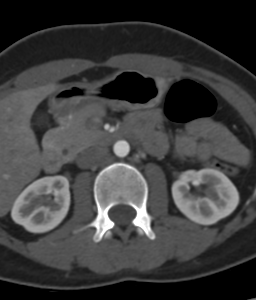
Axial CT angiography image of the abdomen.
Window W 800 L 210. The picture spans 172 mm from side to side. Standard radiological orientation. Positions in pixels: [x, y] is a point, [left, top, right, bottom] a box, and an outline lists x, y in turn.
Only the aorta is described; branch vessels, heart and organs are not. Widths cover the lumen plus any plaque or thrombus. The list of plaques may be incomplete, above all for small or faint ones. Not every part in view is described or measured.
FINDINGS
Abdominal aorta [114, 141, 128, 156]: normal, measuring 11 by 10 mm. Lumen: about 390 HU.
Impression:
Normal aorta here.